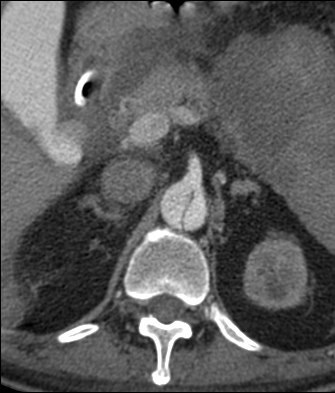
Axial CT angiography image of the aorta.
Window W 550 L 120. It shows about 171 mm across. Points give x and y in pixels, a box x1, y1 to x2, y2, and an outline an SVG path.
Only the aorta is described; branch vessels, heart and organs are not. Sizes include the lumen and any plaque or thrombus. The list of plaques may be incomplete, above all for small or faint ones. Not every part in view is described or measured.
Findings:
Aorta x1=161 y1=176 x2=209 y2=231: dissection, measuring 29 by 24 mm. True lumen: outline M192 176L201 180L199 184L202 187L206 210L203 222L191 230H186L187 207L197 192L191 179Z, along the left wall, about 260 HU. False lumen: outline M186 176H189L193 187L182 204L180 217L177 219L179 220L178 226L172 227L162 215V197L173 185Z, on the right anterior side, about 230 HU.
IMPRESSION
Dissection of the aorta.